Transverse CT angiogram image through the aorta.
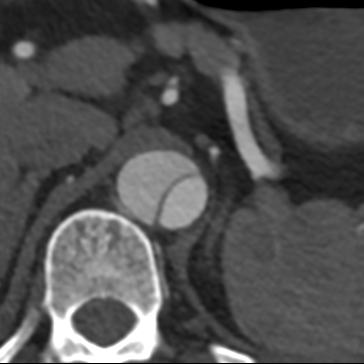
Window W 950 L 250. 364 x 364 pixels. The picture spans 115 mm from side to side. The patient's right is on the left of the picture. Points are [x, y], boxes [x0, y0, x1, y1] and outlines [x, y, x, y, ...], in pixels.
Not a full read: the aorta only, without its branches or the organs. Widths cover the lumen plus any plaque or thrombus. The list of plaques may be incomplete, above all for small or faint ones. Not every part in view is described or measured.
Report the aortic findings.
[{"segment": "aorta", "location": "[118, 152, 206, 227]", "finding": "dissected, with a true and a false lumen", "size": "29 x 24 mm", "true lumen": "outline [197, 175, 206, 184, 206, 202, 200, 214, 185, 227, 161, 225, 163, 192, 171, 187, 172, 181, 193, 179], along the left posterior wall", "false lumen": "outline [144, 152, 179, 152, 198, 169, 194, 177, 187, 174, 172, 180, 155, 201, 158, 204, 155, 214, 146, 221, 131, 216, 118, 203, 118, 173, 131, 158], along the right anterior wall, near 320 HU"}]